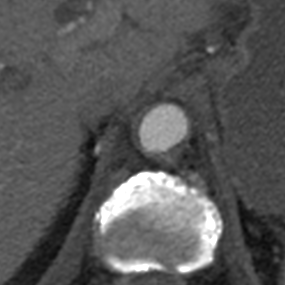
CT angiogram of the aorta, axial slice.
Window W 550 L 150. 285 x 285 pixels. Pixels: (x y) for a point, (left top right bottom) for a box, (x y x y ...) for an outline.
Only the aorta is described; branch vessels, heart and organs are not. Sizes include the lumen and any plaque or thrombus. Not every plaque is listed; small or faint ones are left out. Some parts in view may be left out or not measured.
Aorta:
Aorta outline (155 101 169 101 178 106 190 122 190 137 186 145 169 158 155 158 146 153 134 137 134 122 138 114): single lumen, without aneurysm or stenosis. Lumen: outline (160 106 176 108 186 121 186 131 164 149 149 149 141 141 141 125), near 220 HU. Non-calcified plaque or thrombus: outline (155 101 159 105 142 120 140 136 136 138 134 123 138 114), along the right anterior wall; outline (187 132 190 137 178 153 169 158 155 158 150 154 152 150 164 150 174 145), on the left posterior side.
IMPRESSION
No aneurysm, dissection or stenosis here. Atherosclerosis, with non-calcified plaque or thrombus.